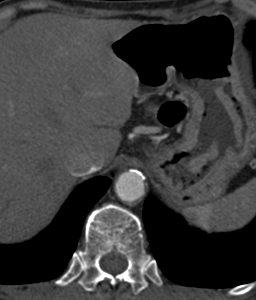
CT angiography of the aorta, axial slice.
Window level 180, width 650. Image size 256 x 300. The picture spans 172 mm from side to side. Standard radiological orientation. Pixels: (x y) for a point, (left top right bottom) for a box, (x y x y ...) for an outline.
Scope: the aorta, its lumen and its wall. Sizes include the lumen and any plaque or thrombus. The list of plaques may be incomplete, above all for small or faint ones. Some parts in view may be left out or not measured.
Aorta:
Aorta (113 168 147 204): single lumen, without aneurysm or stenosis, about 24 mm across. Patent lumen: outline (126 172 129 174 134 173 141 178 143 183 142 194 130 201 122 199 118 195 116 188 116 183 120 176). Wall calcification: (139 173), along the left anterior wall.
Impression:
No aneurysm, dissection or stenosis here. Atherosclerosis, with calcified plaque.